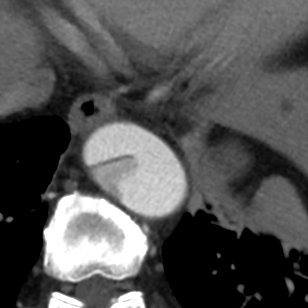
Axial CT angiogram image of the chest.
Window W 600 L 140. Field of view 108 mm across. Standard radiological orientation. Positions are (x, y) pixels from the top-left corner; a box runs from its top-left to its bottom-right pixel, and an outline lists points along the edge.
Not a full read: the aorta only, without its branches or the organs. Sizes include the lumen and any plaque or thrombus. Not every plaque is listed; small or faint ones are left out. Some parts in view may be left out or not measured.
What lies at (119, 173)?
True lumen of the descending aorta.
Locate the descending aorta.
(84, 123)-(186, 215).
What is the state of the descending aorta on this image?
Dissected, with a true and a false lumen.
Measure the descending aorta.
Short axis about 26 mm (oblique cut).
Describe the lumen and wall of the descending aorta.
True lumen: outline (124, 159) (136, 163) (136, 173) (120, 189) (115, 185) (105, 189) (93, 171), on the right side, near 200 HU. False lumen: (158, 185), nearly circumferential, about 300 HU.